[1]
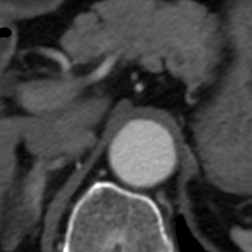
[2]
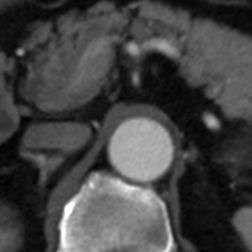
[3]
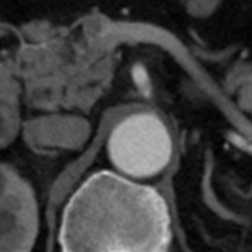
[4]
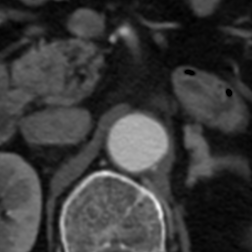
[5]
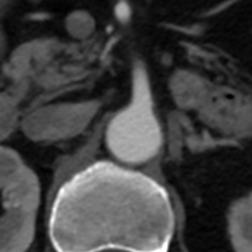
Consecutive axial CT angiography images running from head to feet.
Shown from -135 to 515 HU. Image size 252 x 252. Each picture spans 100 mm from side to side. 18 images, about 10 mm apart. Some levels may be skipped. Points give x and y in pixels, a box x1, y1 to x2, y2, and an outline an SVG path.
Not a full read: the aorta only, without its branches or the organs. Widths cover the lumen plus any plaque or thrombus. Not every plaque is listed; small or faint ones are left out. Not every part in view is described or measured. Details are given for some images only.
Image 4. Aorta x1=110 y1=115 x2=166 y2=170: single lumen, without aneurysm or stenosis, about 22 mm across.
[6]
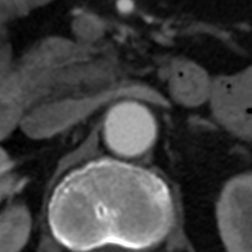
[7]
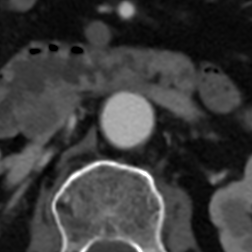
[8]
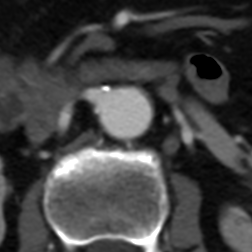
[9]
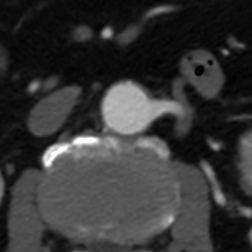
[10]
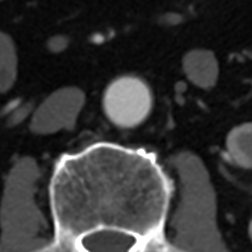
Image 7. Abdominal aorta x1=103 y1=93 x2=151 y2=144: single lumen, without aneurysm or stenosis, diameter about 20 mm.
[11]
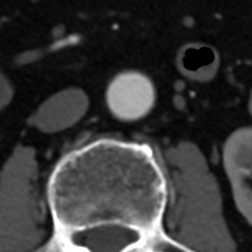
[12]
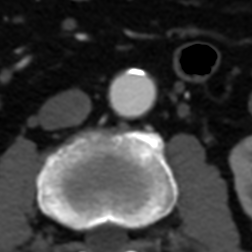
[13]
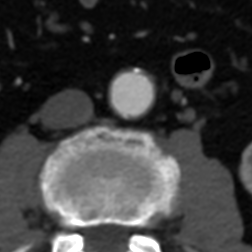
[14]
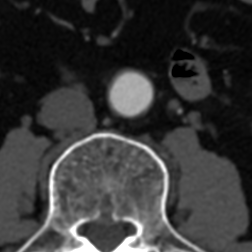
Image 12. Abdominal aorta x1=112 y1=69 x2=153 y2=114: not aneurysmal, dissected or narrowed, 19 x 16 mm. Wall calcification: (x=135, y=71), along the anterior wall.
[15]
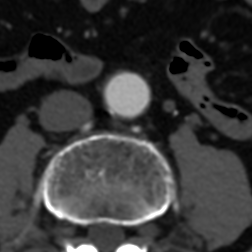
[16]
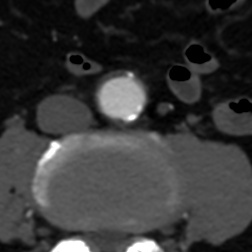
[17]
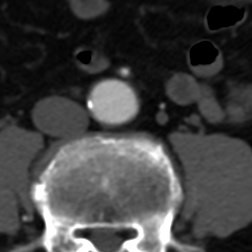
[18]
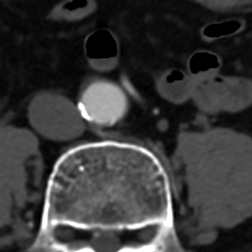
Image 15. Abdominal aorta x1=107 y1=75 x2=148 y2=114: single lumen, without aneurysm or stenosis, measuring 17 by 16 mm.
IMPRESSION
No aneurysm, dissection or stenosis on these images. Atherosclerosis, with aortic wall calcification.